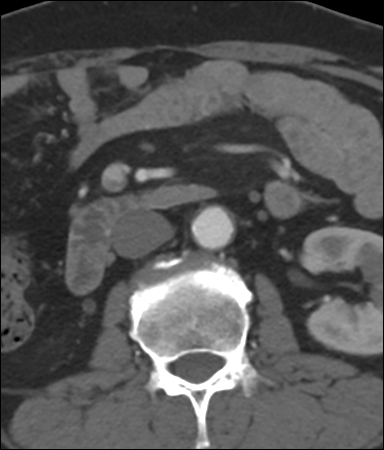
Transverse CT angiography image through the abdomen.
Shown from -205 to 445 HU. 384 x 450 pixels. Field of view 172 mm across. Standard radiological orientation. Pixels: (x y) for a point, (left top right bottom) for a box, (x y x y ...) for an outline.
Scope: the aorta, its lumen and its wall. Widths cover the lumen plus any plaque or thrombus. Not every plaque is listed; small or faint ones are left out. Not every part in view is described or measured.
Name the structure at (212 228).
Lumen of the abdominal aorta.
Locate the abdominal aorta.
(194 209 236 246).
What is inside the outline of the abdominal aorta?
Lumen: near 260 HU. Non-calcified wall material: (233 235), on the left posterior side, about 30 HU.
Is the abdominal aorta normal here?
Not aneurysmal, dissected or narrowed.
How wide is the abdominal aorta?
Measuring 20 by 17 mm.